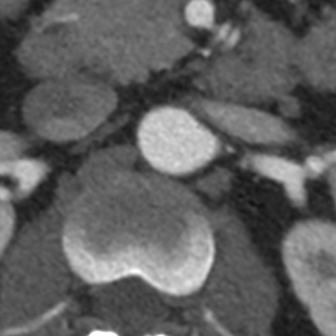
CT angiography of the abdomen, axial slice.
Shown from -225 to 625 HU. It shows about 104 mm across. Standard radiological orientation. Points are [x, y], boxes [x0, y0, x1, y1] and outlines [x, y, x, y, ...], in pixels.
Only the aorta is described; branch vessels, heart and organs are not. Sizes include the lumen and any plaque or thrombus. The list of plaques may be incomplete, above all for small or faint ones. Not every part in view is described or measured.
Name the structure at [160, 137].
Patent lumen of the abdominal aorta.
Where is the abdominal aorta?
[137, 107, 218, 171].
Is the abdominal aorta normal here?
Single lumen, without aneurysm or stenosis.
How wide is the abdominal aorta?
Short axis about 19 mm (oblique cut).
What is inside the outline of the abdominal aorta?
Patent lumen: near 420 HU.